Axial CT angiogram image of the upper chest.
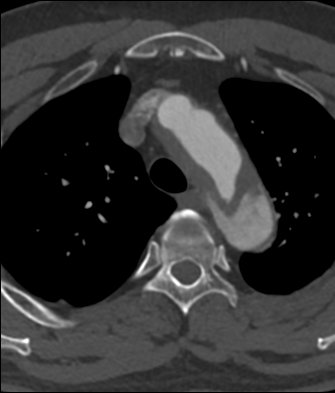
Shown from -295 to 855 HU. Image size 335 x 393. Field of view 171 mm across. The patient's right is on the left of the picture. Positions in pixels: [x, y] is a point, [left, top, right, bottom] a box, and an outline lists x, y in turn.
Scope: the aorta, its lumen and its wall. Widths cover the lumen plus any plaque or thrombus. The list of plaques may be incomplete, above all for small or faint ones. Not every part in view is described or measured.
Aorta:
Aortic arch outline [164, 94, 189, 96, 202, 109, 214, 115, 233, 141, 243, 150, 266, 195, 271, 200, 271, 207, 275, 213, 273, 232, 256, 248, 236, 249, 225, 240, 202, 199, 199, 187, 186, 170, 177, 163, 166, 144, 153, 130, 153, 120, 159, 108, 160, 98]: partly dissected, cut lengthwise, about 30 mm wide. True lumen: outline [164, 94, 182, 94, 188, 97, 194, 106, 214, 117, 236, 144, 240, 152, 241, 164, 236, 174, 235, 190, 230, 200, 224, 197, 224, 193, 216, 187, 211, 176, 195, 162, 173, 132, 159, 122, 157, 110, 160, 98], near 420 HU. False lumen: outline [247, 193, 252, 197, 265, 195, 273, 225, 269, 236, 260, 244, 253, 248, 240, 249, 228, 241, 217, 225, 207, 198, 213, 200, 225, 216, 232, 216, 242, 197], near 310 HU. Non-calcified plaque or thrombus: [247, 181].
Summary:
Dissection in part of the aortic arch.